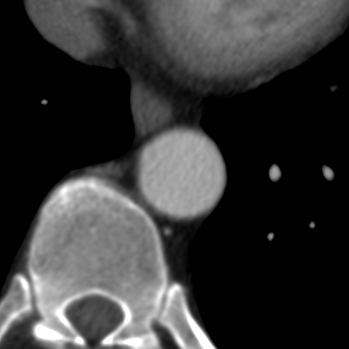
CT angiogram of the aorta, axial slice.
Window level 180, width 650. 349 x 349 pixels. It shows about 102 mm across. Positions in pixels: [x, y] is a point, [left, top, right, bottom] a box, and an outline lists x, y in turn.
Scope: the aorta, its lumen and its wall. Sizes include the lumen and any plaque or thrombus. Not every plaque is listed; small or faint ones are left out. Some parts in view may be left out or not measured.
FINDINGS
Aorta outline [168, 133, 201, 135, 219, 156, 222, 186, 215, 200, 193, 215, 171, 215, 157, 208, 142, 191, 142, 154]: not aneurysmal, dissected or narrowed, measuring 25 by 24 mm.
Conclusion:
No aneurysm, dissection or stenosis here.